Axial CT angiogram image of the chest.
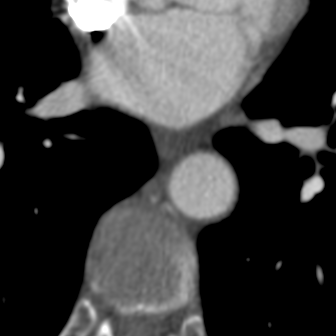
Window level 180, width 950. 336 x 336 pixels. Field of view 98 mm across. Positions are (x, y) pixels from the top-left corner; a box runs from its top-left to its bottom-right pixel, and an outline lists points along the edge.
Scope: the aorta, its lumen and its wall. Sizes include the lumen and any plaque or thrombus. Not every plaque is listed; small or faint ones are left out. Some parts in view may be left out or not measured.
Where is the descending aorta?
Outline (198, 153) (219, 158) (233, 177) (230, 203) (211, 217) (191, 217) (169, 193) (174, 170).
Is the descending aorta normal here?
Single lumen, without aneurysm or stenosis.
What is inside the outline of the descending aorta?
Patent lumen: near 330 HU.
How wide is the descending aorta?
19 x 19 mm.